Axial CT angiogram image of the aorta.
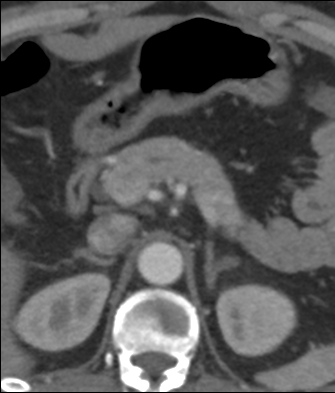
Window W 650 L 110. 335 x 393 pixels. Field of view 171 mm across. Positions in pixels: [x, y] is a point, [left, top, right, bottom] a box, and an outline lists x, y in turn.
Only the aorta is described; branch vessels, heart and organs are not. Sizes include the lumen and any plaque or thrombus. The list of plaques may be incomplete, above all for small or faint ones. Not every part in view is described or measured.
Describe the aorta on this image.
[{"segment": "aorta", "location": "outline [157, 244, 169, 246, 180, 256, 180, 270, 167, 282, 152, 281, 141, 270, 141, 256, 148, 248]", "finding": "normal", "size": "21 x 20 mm"}]